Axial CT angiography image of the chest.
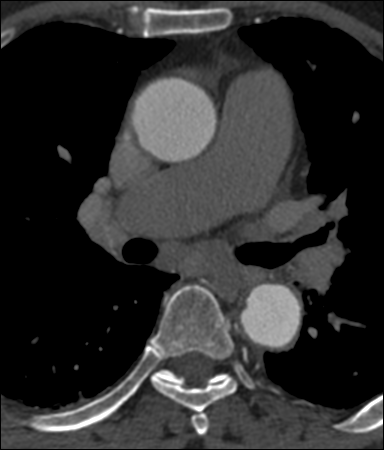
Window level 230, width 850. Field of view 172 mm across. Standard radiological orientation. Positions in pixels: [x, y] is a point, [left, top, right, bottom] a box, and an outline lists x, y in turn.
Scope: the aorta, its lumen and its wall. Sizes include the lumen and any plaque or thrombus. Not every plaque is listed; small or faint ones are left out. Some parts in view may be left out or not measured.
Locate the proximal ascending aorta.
[135, 80, 213, 158].
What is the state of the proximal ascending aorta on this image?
Borderline in width, below aneurysm size; no dissection or stenosis.
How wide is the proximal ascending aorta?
35 x 35 mm.
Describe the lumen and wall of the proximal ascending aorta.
Contrast-filled lumen: near 280 HU.
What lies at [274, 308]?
Contrast-filled lumen of the descending aorta.
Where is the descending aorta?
[243, 285, 299, 345].
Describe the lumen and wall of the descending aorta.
Contrast-filled lumen: about 350 HU.
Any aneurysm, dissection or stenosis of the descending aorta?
Single lumen, without aneurysm or stenosis.
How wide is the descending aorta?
Diameter about 26 mm.